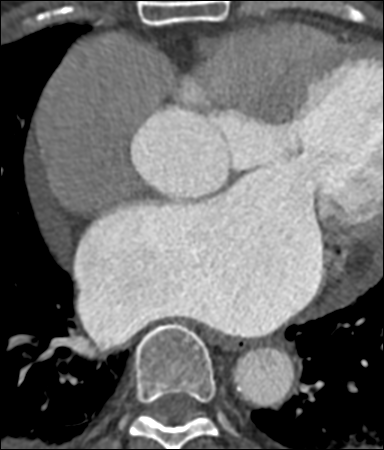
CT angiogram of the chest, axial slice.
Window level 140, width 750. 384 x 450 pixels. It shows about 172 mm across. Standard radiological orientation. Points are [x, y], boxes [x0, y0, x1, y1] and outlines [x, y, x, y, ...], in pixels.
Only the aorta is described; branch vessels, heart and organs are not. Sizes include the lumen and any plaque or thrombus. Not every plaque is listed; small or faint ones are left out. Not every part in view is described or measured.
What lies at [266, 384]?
Contrast-filled lumen of the descending aorta.
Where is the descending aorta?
Outline [258, 350, 277, 350, 288, 358, 291, 366, 290, 386, 280, 399, 270, 404, 252, 401, 234, 389, 239, 361, 251, 351].
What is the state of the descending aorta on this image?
No aneurysm, dissection or stenosis.
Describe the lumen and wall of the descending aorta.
Contrast-filled lumen: about 270 HU. Wall calcification: [239, 388], on the right posterior side.
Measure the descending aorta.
Measuring 26 by 24 mm.